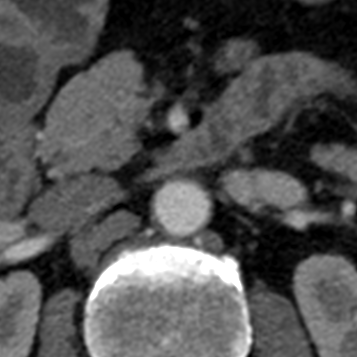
CT angiogram of the abdomen, axial slice.
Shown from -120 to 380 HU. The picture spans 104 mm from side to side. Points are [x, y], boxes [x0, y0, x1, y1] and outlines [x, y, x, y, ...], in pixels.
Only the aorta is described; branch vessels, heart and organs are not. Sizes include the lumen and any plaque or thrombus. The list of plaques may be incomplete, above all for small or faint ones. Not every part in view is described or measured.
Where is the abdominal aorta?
[157, 183, 207, 232].
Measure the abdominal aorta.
Measuring 15 by 15 mm.
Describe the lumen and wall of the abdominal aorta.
Contrast-filled lumen: near 220 HU.
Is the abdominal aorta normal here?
No aneurysm, dissection or stenosis.